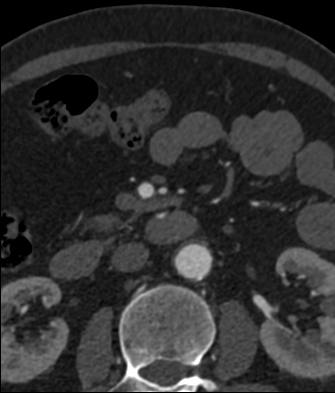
CT angiography of the abdomen, axial slice.
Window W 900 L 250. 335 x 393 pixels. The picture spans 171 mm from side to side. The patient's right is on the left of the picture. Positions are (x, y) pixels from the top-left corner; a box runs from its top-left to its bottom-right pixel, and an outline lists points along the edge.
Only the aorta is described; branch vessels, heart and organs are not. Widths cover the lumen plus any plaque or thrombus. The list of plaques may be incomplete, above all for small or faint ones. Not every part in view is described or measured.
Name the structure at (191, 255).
Patent lumen of the abdominal aorta.
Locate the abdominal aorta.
Outline (186, 240) (202, 241) (210, 250) (210, 267) (200, 281) (185, 277) (174, 266) (174, 253) (178, 246).
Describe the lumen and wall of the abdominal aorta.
Patent lumen: (191, 255), about 380 HU.
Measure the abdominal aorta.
About 20 mm across.
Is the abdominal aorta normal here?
No aneurysm, dissection or stenosis.